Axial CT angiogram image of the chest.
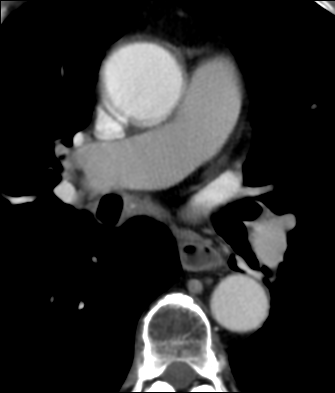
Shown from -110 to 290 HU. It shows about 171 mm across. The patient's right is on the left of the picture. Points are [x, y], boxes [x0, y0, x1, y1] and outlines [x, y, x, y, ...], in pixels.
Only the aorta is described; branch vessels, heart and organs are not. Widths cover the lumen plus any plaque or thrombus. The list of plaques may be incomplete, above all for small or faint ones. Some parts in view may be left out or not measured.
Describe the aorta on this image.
Ascending aorta [103, 43, 184, 125]: mildly dilated, about 41 mm across. Patent lumen: about 210 HU.
Descending aorta [212, 275, 266, 329]: no aneurysm, dissection or stenosis, measuring 29 by 28 mm.